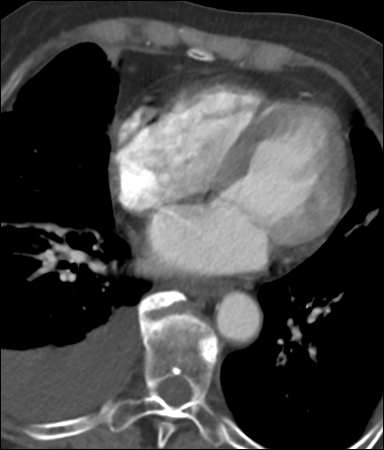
CT angiogram of the chest, axial slice.
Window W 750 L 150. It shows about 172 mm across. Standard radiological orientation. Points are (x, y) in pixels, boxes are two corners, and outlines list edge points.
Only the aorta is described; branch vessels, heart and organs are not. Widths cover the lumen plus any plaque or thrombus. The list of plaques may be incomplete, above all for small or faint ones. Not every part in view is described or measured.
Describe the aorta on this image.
Descending aorta: (218, 294)-(258, 339)
- finding: no aneurysm, dissection or stenosis
- size: short axis about 18 mm (oblique cut)